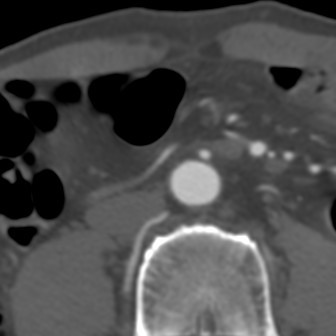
Transverse CT angiogram image through the abdomen.
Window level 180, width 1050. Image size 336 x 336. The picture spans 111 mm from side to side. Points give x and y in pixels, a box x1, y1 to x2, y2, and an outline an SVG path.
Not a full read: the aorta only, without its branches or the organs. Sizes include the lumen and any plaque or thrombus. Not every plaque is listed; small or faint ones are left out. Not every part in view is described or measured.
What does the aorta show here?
Abdominal aorta: x1=170 y1=161 x2=218 y2=204
- finding: single lumen, without aneurysm or stenosis
- size: diameter about 16 mm
- lumen: near 430 HU